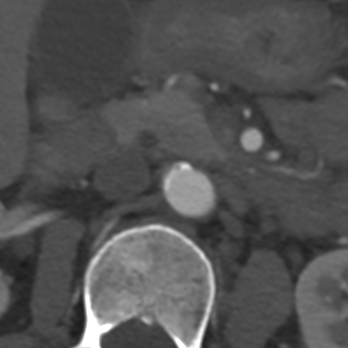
Axial CT angiogram image of the abdomen.
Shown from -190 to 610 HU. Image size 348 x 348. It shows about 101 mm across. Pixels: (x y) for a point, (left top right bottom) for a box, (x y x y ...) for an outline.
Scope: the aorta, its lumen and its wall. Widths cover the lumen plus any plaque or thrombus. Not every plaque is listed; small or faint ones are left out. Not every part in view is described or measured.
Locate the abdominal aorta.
(165 161 212 215).
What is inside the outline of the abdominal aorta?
Contrast-filled lumen: about 290 HU. Calcified plaque: (185 166), along the anterior wall.
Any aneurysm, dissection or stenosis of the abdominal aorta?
Single lumen, without aneurysm or stenosis.
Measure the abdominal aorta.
Short axis about 13 mm (oblique cut).